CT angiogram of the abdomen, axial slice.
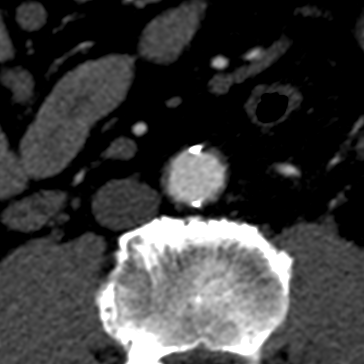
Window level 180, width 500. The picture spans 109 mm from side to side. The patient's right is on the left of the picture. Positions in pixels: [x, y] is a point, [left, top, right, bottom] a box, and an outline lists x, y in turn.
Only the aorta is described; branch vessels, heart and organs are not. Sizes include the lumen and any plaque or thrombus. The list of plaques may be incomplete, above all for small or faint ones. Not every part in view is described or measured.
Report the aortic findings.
[{"segment": "abdominal aorta", "location": "[162, 146, 225, 208]", "finding": "single lumen, without aneurysm or stenosis", "size": "diameter about 19 mm", "patent lumen": "outline [199, 151, 212, 153, 219, 160, 224, 168, 223, 185, 213, 199, 189, 203, 168, 193, 168, 176, 171, 162, 180, 153, 196, 155], near 260 HU", "calcified plaque": "[195, 149], on the anterior side; [196, 204], on the posterior side"}]